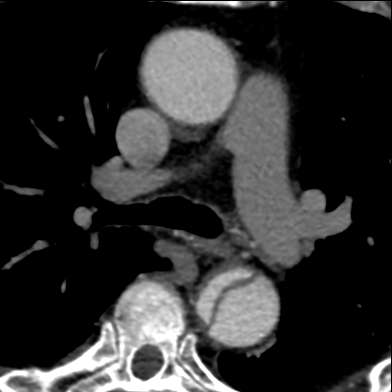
Axial CT angiogram image of the chest.
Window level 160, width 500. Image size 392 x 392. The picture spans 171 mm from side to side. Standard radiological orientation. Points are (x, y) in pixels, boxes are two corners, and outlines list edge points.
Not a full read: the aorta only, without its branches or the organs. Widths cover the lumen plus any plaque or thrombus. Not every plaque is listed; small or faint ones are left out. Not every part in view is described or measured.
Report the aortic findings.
Ascending aorta outline (179, 32) (198, 32) (211, 37) (220, 45) (229, 60) (233, 78) (231, 97) (211, 119) (191, 121) (186, 117) (175, 117) (165, 110) (150, 92) (146, 74) (147, 57) (163, 38): borderline calibre; not dissected or narrowed, diameter about 39 mm. Contrast-filled lumen: about 230 HU.
Descending thoracic aorta outline (232, 263) (254, 266) (262, 271) (273, 282) (280, 302) (279, 319) (273, 331) (254, 347) (241, 350) (220, 347) (212, 342) (201, 331) (194, 311) (195, 294) (201, 282) (215, 269): dissected, with a true and a false lumen, 38 x 38 mm. True lumen: outline (234, 271) (245, 271) (249, 274) (232, 279) (220, 288) (217, 296) (211, 300) (211, 313) (206, 322) (198, 313) (197, 303) (212, 280) (221, 274), on the right anterior side. False lumen: outline (252, 283) (256, 283) (258, 292) (263, 286) (270, 294) (268, 297) (273, 298) (276, 305) (276, 320) (263, 332) (265, 334) (249, 344) (243, 342) (237, 345) (232, 341) (224, 342) (210, 334) (212, 326) (217, 322) (220, 305) (226, 297), on the left posterior side, near 250 HU. Non-calcified wall material: (255, 276), on the left anterior side, near 100 HU.
The ascending aorta is spared here and on the rest of the scan: Stanford type B.